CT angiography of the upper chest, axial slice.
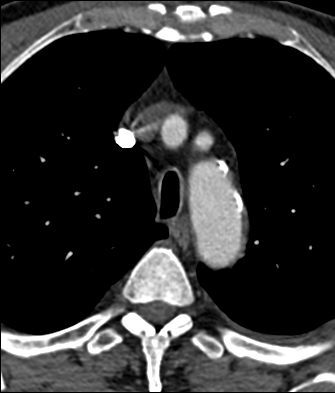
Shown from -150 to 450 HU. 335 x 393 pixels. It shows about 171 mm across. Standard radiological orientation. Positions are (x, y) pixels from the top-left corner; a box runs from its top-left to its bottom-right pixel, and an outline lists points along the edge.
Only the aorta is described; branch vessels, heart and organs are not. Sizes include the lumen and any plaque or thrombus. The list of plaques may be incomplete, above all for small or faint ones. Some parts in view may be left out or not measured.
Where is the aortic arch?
(190, 166)-(245, 264).
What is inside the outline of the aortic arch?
Patent lumen: near 280 HU. Non-calcified plaque or thrombus: (243, 225), about 30 HU. Calcified plaque: (223, 166); (239, 202).
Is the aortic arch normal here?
No aneurysm, dissection or stenosis.
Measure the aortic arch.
Seen along its length, about 27 mm in width.